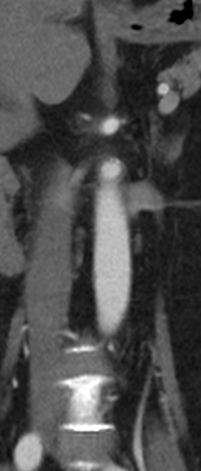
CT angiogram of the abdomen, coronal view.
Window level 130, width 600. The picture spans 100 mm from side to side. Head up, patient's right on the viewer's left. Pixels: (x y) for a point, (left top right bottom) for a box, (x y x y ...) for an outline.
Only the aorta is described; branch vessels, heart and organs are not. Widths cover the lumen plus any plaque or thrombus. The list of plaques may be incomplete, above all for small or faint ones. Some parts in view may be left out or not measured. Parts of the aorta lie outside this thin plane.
Aorta:
Abdominal aorta (95 183 129 329): no aneurysm, dissection or stenosis, cut off-center by this plane.
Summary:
No aneurysm, dissection or stenosis here.